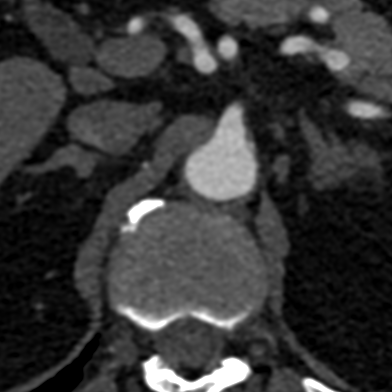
Axial CT angiogram image of the aorta.
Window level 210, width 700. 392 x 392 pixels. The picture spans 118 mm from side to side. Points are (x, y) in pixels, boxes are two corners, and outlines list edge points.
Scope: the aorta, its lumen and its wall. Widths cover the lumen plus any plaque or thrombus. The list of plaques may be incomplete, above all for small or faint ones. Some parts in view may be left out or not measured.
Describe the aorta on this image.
Aorta outline (213, 135) (242, 137) (252, 147) (256, 176) (245, 194) (209, 199) (188, 183) (188, 158): not aneurysmal, dissected or narrowed, measuring 22 by 20 mm.